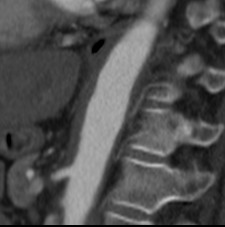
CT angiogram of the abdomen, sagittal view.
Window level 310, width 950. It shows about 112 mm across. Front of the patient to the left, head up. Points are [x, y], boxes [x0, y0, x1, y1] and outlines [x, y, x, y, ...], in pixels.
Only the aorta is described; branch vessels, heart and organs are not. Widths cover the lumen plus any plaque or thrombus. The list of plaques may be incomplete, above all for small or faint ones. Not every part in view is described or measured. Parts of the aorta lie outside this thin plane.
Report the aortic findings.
Aorta from the descending thoracic part to the abdominal part: outline [147, 0, 172, 0, 164, 4, 157, 20, 165, 22, 164, 28, 153, 35, 152, 50, 130, 88, 124, 120, 82, 224, 65, 224, 67, 172, 80, 141, 74, 134, 83, 126, 110, 44, 117, 42, 114, 39, 125, 30, 125, 22, 149, 10]
- finding: no aneurysm, dissection or stenosis
- size: up to about 19 mm wide on this picture
- non-calcified wall material: outline [140, 12, 145, 12, 146, 15, 125, 31, 126, 23]; [160, 26]